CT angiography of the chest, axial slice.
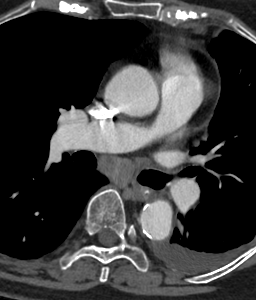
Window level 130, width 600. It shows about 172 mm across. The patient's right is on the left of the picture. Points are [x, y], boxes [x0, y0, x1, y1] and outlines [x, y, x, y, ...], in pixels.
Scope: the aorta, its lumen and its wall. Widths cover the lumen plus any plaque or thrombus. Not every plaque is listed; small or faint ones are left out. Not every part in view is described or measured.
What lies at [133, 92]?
Lumen of the ascending aorta.
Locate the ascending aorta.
Outline [129, 66, 139, 66, 145, 69, 157, 84, 158, 102, 150, 113, 141, 116, 118, 113, 108, 102, 105, 95, 107, 85, 118, 72].
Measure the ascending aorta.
Measuring 36 by 34 mm.
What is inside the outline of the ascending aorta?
Lumen: near 260 HU.
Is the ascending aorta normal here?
Borderline calibre; not dissected or narrowed.
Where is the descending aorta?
Outline [155, 200, 166, 201, 171, 208, 169, 233, 160, 240, 151, 239, 142, 229, 139, 222, 143, 207, 147, 203, 152, 203].
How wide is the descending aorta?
Short axis about 22 mm (oblique cut).
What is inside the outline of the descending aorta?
Lumen: about 280 HU. Calcified plaque: [144, 230], on the right posterior side; [145, 207], along the right anterior wall; [148, 234], on the right posterior side.
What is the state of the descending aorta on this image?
Single lumen, without aneurysm or stenosis.